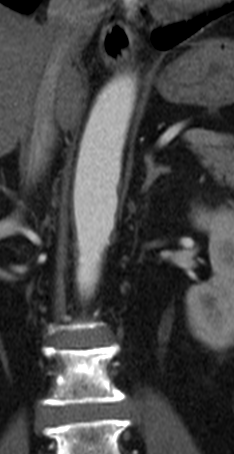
CT angiogram of the abdomen, coronal view.
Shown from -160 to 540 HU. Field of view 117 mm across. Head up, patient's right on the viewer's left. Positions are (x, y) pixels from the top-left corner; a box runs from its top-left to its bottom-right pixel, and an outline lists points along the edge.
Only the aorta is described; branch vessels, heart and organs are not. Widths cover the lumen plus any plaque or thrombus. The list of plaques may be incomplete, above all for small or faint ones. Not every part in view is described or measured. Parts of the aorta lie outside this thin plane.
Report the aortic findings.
Aorta from the diaphragm to the abdominal part: outline (122, 75) (135, 77) (139, 102) (126, 131) (121, 173) (115, 186) (114, 228) (107, 238) (111, 241) (105, 246) (105, 255) (97, 266) (91, 286) (81, 289) (73, 231) (77, 161) (91, 100)
- finding: not aneurysmal, dissected or narrowed
- size: up to about 22 mm wide on this picture
- non-calcified wall material: (103, 254); (136, 97)